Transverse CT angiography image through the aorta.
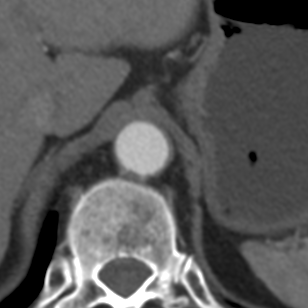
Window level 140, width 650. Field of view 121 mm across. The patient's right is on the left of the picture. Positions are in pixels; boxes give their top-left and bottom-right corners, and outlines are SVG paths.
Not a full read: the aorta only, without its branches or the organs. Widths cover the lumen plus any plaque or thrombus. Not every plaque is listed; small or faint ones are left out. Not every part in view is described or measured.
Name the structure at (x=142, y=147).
Lumen of the aorta.
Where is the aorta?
x1=111 y1=116 x2=171 y2=180.
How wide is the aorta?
25 x 23 mm.
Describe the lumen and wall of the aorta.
Lumen: near 290 HU.
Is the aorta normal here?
Single lumen, without aneurysm or stenosis.